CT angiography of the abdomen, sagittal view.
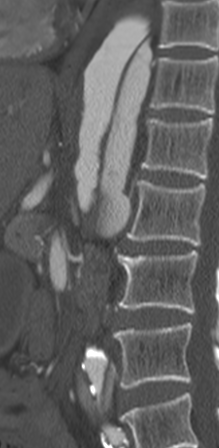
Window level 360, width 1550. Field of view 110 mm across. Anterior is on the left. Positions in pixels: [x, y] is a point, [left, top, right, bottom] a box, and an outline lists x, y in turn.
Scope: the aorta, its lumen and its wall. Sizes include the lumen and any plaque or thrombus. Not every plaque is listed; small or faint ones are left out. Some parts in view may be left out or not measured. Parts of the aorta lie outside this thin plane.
Findings:
Aorta from the descending thoracic part to the abdominal part [74, 15, 153, 237]: dissection, with two lumens, up to about 32 mm wide on this picture. True lumen: outline [128, 15, 145, 18, 148, 31, 117, 83, 112, 121, 98, 148, 100, 165, 94, 168, 98, 177, 93, 199, 87, 200, 89, 206, 82, 206, 74, 165, 78, 138, 84, 137, 79, 131, 86, 96, 83, 88, 88, 87, 83, 84, 84, 71, 117, 20], about 630 HU. False lumen: [115, 202], about 530 HU.
Abdominal aorta [78, 348, 117, 412]: dissection, up to about 18 mm wide on this picture. True lumen: [95, 373]. False lumen: [83, 391], near 270 HU. Calcified plaque: [83, 366]; [91, 353]; [92, 389].
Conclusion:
Dissection of the descending aorta and abdominal aorta. Aortic wall calcification.